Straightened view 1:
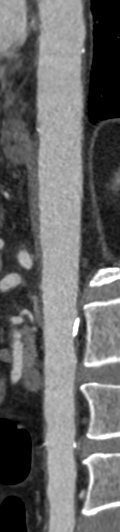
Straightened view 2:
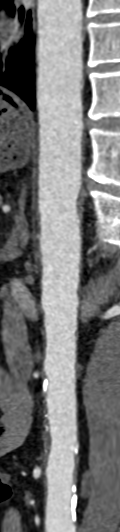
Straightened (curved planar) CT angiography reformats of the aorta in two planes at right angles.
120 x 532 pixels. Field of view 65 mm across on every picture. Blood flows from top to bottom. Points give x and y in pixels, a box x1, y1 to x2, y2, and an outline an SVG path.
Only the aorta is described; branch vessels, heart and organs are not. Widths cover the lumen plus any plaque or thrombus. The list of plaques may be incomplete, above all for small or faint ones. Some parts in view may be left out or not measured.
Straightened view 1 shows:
Aorta from the descending thoracic part to the abdominal part x1=35 y1=0 x2=85 y2=531: not aneurysmal, dissected or narrowed, up to about 24 mm wide on this picture. Non-calcified wall material: (x=46, y=475); outline M46 497L50 503L48 531L43 530L45 523L43 518L46 516V507L43 502Z; (x=82, y=72). Wall calcification: (x=74, y=445); (x=76, y=323).
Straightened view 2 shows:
Aorta from the descending thoracic part to the abdominal part x1=37 y1=0 x2=85 y2=531: single lumen, without aneurysm or stenosis, up to about 23 mm wide on this picture. Non-calcified wall material: (x=48, y=438); (x=79, y=206). Wall calcification: (x=45, y=382); (x=74, y=500); (x=75, y=450).
Summary:
No aneurysm, dissection or stenosis here. Atherosclerosis, with calcified and non-calcified wall material.